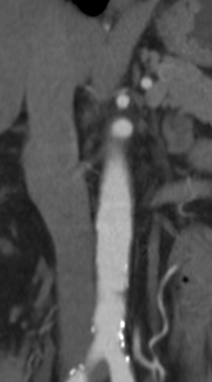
CT angiography of the abdomen, coronal view.
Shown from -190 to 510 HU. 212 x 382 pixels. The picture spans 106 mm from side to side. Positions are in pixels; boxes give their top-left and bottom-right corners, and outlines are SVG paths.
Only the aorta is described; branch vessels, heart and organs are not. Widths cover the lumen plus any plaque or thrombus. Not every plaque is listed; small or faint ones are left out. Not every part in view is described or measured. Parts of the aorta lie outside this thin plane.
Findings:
Abdominal aorta x1=89 y1=155 x2=130 y2=361: single lumen, without aneurysm or stenosis, up to about 17 mm wide on this picture. Calcified plaque: (x=122, y=324).
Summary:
No aneurysm, dissection or stenosis here. Atherosclerosis, with calcified plaque.